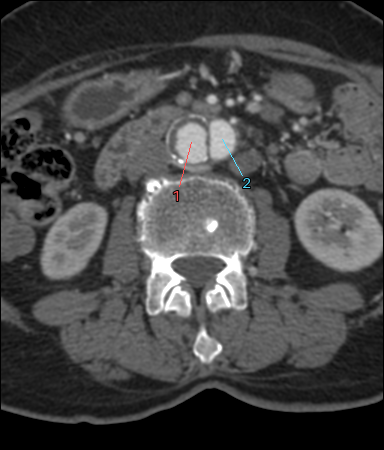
Axial CT angiography image of the abdomen.
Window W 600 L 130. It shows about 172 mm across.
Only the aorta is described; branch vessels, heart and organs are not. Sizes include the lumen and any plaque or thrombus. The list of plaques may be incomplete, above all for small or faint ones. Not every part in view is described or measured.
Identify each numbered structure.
1. False lumen of the abdominal aorta.
2. True lumen of the abdominal aorta.
Dissection of the abdominal aorta.